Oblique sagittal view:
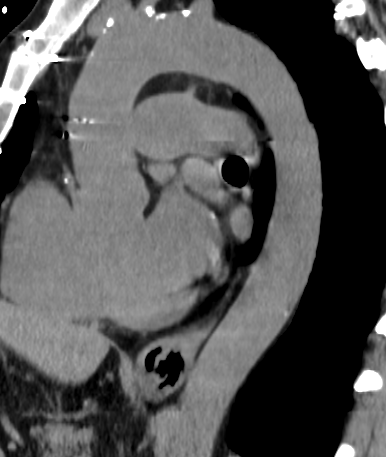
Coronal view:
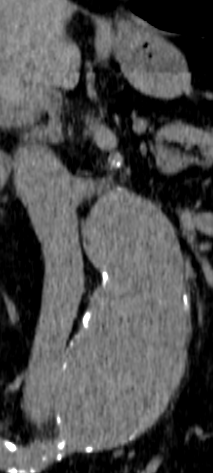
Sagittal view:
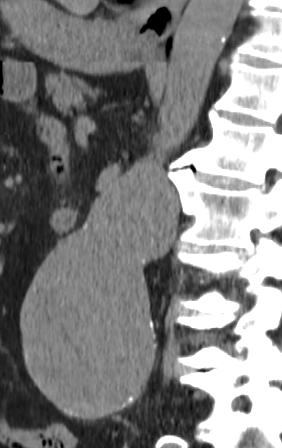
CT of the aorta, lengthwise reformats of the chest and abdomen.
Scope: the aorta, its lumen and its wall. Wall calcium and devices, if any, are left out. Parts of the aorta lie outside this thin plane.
This is an unenhanced scan. Attenuation in the aorta is near 40 HU.